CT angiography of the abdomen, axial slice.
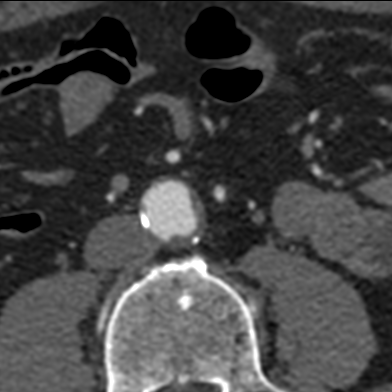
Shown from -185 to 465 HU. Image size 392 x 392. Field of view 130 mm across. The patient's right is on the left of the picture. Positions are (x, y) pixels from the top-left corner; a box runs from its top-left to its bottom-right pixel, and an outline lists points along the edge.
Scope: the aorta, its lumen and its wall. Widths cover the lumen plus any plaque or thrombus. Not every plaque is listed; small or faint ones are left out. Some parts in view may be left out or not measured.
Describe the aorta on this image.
[{"segment": "abdominal aorta", "location": "outline (166, 181) (184, 183) (205, 210) (205, 226) (196, 243) (168, 245) (154, 233) (140, 231) (135, 226) (135, 208) (152, 187)", "finding": "single lumen, without aneurysm or stenosis", "size": "measuring 24 by 21 mm", "contrast-filled lumen": "outline (168, 181) (180, 183) (187, 190) (195, 226) (184, 235) (164, 239) (148, 229) (151, 222) (141, 212) (141, 206) (152, 187), about 290 HU", "non-calcified wall material": "(183, 241), on the posterior side; outline (189, 191) (197, 196) (205, 210) (205, 226) (198, 235) (191, 234) (196, 226) (196, 214), along the left wall", "wall calcification": "(145, 222), on the right side"}]